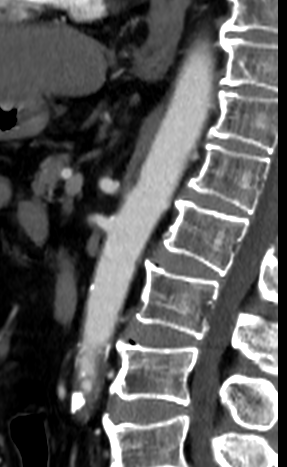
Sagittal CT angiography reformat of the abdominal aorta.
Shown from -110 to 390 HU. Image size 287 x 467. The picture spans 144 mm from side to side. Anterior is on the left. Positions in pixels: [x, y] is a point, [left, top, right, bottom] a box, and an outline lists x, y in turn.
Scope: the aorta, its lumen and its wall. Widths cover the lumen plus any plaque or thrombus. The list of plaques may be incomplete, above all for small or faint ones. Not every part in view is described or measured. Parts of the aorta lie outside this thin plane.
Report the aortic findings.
Aorta from the diaphragm to the abdominal part [76, 42, 210, 376]: not aneurysmal, dissected or narrowed, cut off-center by this plane. Non-calcified wall material: [184, 168]; [208, 114].